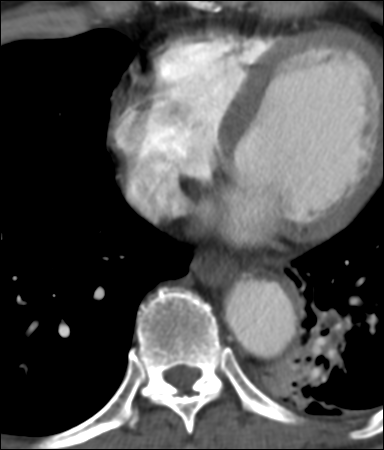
Axial CT angiogram image of the chest.
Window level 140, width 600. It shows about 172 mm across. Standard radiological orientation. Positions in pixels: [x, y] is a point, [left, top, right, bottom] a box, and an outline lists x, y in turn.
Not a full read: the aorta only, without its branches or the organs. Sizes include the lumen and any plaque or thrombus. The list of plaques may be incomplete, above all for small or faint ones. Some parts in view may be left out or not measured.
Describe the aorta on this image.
Descending aorta [224, 269, 299, 357]: mild dilatation, short axis about 33 mm (oblique cut). Patent lumen: about 260 HU. Non-calcified wall material: outline [256, 269, 278, 273, 294, 292, 297, 302, 290, 298, 278, 281, 254, 278, 252, 270], along the anterior wall, near 40 HU.